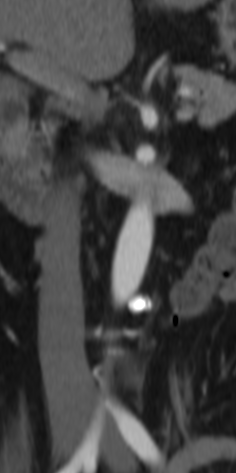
CT angiography of the abdomen, coronal view.
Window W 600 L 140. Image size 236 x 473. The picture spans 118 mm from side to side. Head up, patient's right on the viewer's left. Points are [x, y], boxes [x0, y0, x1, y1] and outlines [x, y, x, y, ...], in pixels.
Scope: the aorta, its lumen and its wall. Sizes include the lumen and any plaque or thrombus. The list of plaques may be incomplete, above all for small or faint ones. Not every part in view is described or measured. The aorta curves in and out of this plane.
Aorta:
Abdominal aorta [113, 205, 150, 299]: not aneurysmal, dissected or narrowed, up to about 15 mm wide on this picture.
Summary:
No aneurysm, dissection or stenosis here.